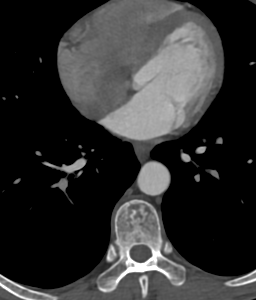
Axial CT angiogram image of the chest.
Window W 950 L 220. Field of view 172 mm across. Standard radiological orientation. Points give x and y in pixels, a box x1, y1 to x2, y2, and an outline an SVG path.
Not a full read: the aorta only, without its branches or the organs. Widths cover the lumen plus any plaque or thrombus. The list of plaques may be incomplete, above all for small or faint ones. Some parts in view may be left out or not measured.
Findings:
Descending aorta x1=138 y1=162 x2=169 y2=194: not aneurysmal, dissected or narrowed, 22 x 21 mm.
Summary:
No aneurysm, dissection or stenosis here.